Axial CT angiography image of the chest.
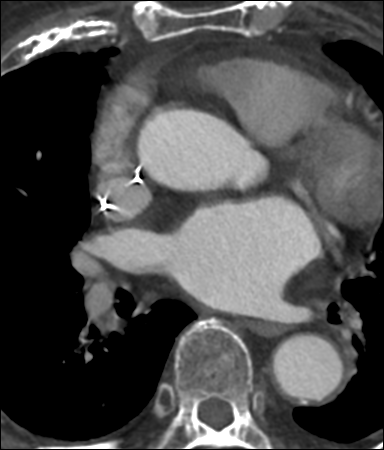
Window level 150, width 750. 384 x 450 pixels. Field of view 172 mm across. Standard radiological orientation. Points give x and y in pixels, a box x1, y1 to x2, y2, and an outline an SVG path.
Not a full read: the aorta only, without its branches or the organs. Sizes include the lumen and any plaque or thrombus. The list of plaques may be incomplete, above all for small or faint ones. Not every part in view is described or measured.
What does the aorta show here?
Descending aorta: x1=275 y1=338 x2=339 y2=398
- finding: single lumen, without aneurysm or stenosis
- size: measuring 30 by 27 mm